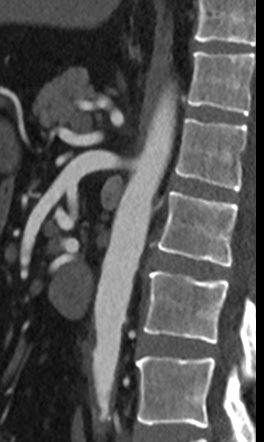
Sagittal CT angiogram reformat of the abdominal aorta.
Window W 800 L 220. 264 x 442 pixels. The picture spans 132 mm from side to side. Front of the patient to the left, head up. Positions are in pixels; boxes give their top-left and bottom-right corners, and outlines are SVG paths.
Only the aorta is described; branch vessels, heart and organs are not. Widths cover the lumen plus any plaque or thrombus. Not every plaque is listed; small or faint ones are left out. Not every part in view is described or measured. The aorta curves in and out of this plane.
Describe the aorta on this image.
Aorta from the diaphragm to the abdominal part: outline M170 85H175L176 95L171 148L152 198L120 329L115 389L109 393L111 417L96 421L89 370L101 266L120 197L131 177L123 167L144 148L152 115Z
- finding: not aneurysmal, dissected or narrowed
- size: greatest width here about 18 mm
- non-calcified wall material: (x=96, y=406), near 50 HU